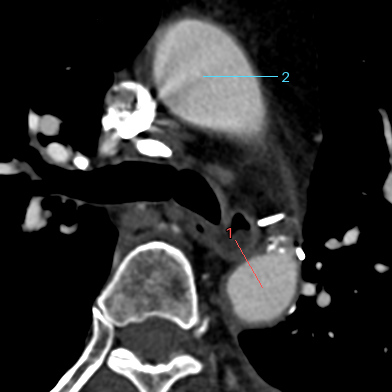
Transverse CT angiogram image through the chest.
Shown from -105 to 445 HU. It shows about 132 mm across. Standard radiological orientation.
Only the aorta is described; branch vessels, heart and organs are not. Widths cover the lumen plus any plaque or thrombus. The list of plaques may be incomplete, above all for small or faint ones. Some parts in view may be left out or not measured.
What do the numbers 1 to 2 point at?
1. Contrast-filled lumen of the descending aorta.
2. Contrast-filled lumen of the ascending aorta.
No aneurysm, dissection or stenosis here.